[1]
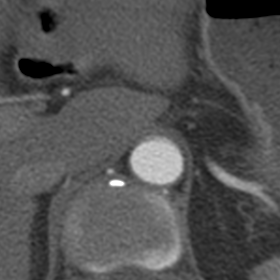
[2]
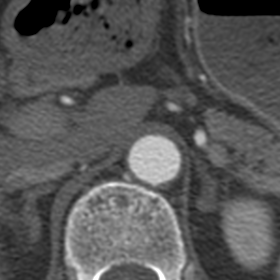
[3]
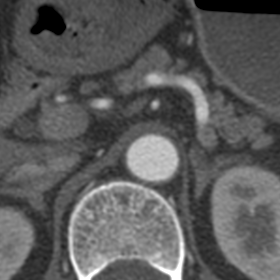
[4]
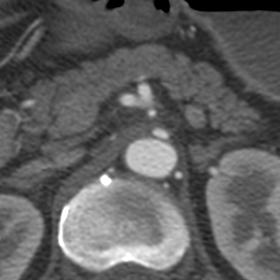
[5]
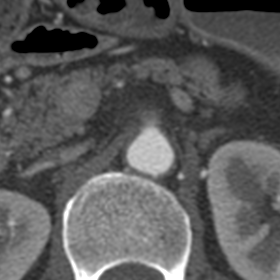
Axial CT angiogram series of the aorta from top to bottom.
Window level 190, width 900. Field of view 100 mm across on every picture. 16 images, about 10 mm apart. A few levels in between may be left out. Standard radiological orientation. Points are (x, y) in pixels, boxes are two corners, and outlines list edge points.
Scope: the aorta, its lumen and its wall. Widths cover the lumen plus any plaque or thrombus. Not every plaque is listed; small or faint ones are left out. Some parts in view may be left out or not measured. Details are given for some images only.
Image 2. Aorta (130, 135)-(179, 183): not aneurysmal, dissected or narrowed, 18 x 17 mm.
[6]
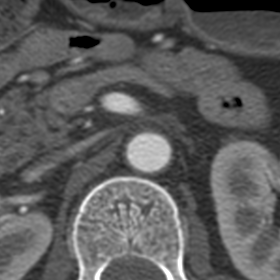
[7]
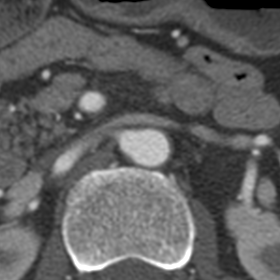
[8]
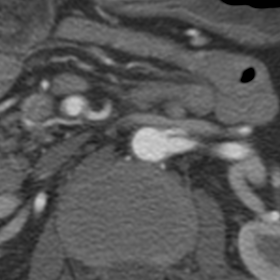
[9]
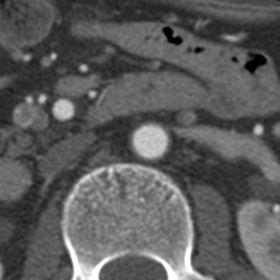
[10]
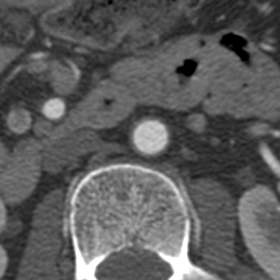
Image 6. Aorta (128, 133)-(168, 170): not aneurysmal, dissected or narrowed, 15 x 14 mm.
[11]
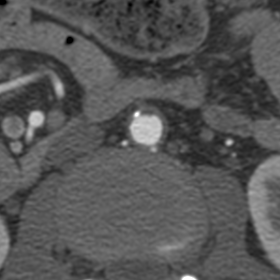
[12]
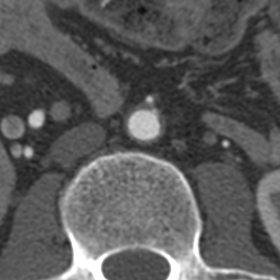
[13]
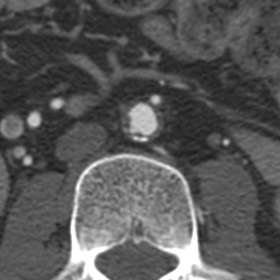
Image 11. Abdominal aorta (130, 107)-(164, 146): wall thickened by plaque or thrombus, with at most mild narrowing of the lumen, 14 x 12 mm. Patent lumen: (149, 135), 60% of the cross-section. Non-calcified plaque or thrombus: (148, 112), on the anterior side. Wall calcification: (136, 114), on the right anterior side.
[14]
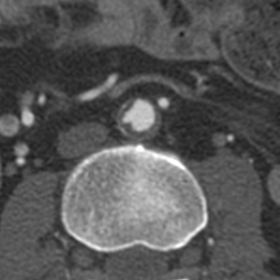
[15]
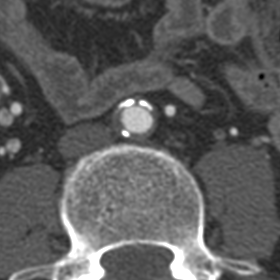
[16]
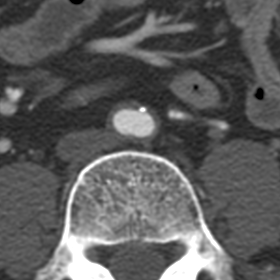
Image 14. Abdominal aorta (120, 98)-(159, 136): wall thickened by plaque or thrombus, with at most mild narrowing of the lumen, 15 x 14 mm. Patent lumen: (141, 115), taking 45% of the vessel's area. Non-calcified plaque or thrombus: (127, 126), on the right posterior side.
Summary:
Wall thickening (plaque or thrombus) of the abdominal aorta, seen from images 11 to 16. Aortic wall calcification.